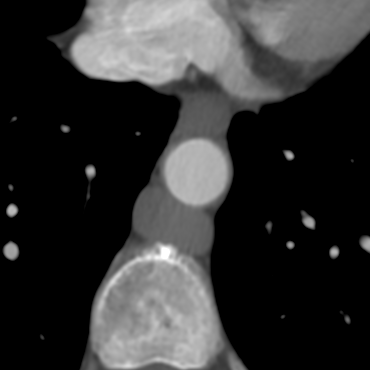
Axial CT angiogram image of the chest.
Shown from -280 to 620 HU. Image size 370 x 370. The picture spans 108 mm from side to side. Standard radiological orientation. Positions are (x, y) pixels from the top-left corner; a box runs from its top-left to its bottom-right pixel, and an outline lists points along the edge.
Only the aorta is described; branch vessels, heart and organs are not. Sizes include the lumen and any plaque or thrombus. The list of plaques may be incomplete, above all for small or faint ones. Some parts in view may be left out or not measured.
Findings:
Descending aorta outline (190, 140) (209, 142) (225, 163) (221, 191) (204, 203) (179, 199) (167, 182) (169, 156): normal, diameter about 18 mm. Lumen: near 350 HU.
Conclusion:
Normal aorta here.